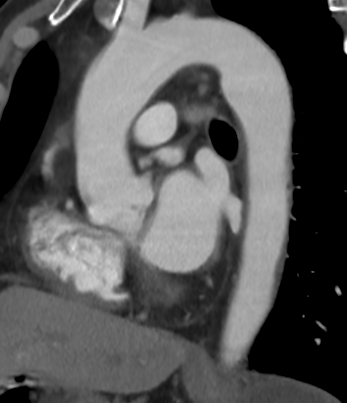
Oblique sagittal (candy-cane) CT angiogram reformat of the thoracic aorta.
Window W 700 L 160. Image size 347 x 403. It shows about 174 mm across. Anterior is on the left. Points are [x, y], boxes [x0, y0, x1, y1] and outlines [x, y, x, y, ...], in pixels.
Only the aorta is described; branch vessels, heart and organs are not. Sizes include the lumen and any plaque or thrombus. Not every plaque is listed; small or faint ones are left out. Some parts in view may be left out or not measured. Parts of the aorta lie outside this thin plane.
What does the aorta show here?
Ascending aorta [84, 145, 129, 174]: no aneurysm, dissection or stenosis, only partly in this plane.
Aorta from the ascending part to the descending thoracic part [78, 20, 292, 379]: not aneurysmal, dissected or narrowed, up to about 31 mm wide on this picture. Non-calcified plaque or thrombus: [226, 368]; [280, 264]; [288, 175].